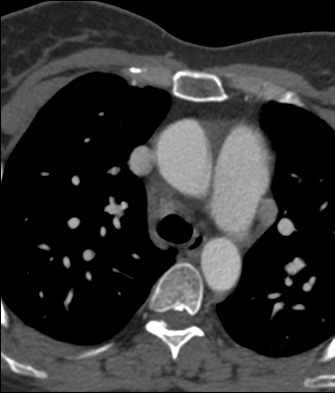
Axial CT angiography image of the chest.
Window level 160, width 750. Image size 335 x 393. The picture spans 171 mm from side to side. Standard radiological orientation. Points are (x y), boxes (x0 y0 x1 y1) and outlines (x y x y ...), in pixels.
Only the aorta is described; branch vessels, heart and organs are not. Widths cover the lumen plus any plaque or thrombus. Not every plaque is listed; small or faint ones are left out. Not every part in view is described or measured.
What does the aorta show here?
Ascending aorta (157 121 210 193): normal, about 27 mm wide, cut at a slant. Contrast-filled lumen: about 280 HU.
Descending thoracic aorta (202 238 239 290): normal, about 19 mm wide, cut at a slant. Contrast-filled lumen: about 300 HU.